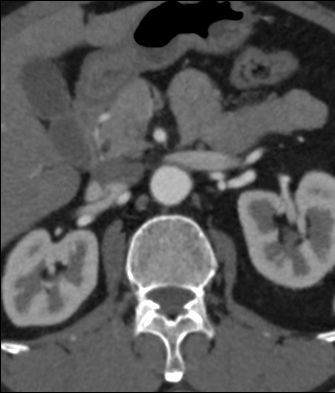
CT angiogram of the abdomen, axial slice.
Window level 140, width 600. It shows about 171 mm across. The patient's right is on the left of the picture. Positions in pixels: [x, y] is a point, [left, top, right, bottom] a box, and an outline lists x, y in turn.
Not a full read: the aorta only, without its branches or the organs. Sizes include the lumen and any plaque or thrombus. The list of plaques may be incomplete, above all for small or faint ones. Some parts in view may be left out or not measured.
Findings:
Abdominal aorta outline [161, 168, 176, 168, 188, 177, 188, 191, 176, 202, 162, 202, 153, 193, 152, 180]: single lumen, without aneurysm or stenosis, diameter about 19 mm. Contrast-filled lumen: near 270 HU.
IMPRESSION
No aneurysm, dissection or stenosis here.